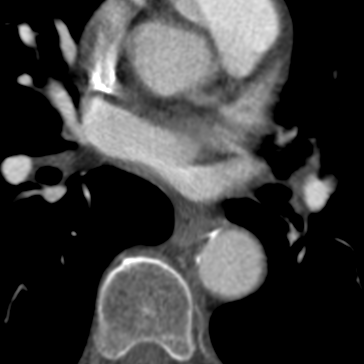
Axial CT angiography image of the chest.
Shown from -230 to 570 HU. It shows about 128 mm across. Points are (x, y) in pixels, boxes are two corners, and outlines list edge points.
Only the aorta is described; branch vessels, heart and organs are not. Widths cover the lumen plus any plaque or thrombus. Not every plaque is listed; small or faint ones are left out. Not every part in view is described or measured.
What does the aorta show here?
Ascending aorta (136, 24)-(209, 93): not aneurysmal, dissected or narrowed, 28 x 24 mm. Contrast-filled lumen: near 310 HU.
Descending thoracic aorta (195, 230)-(259, 296): no aneurysm, dissection or stenosis, about 23 mm across. Contrast-filled lumen: near 300 HU. Calcified plaque: (198, 259), on the right side; (213, 234), on the right anterior side.